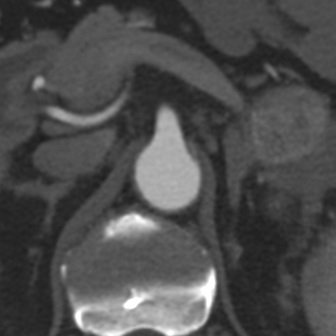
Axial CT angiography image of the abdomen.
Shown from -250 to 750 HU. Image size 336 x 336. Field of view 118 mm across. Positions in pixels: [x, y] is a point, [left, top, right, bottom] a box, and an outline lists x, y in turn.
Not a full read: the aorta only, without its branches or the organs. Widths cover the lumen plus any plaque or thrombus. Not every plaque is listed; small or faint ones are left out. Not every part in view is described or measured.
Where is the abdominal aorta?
[136, 140, 200, 209].
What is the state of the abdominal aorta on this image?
Single lumen, without aneurysm or stenosis.
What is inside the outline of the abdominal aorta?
Lumen: about 420 HU.
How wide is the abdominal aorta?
About 24 mm across.